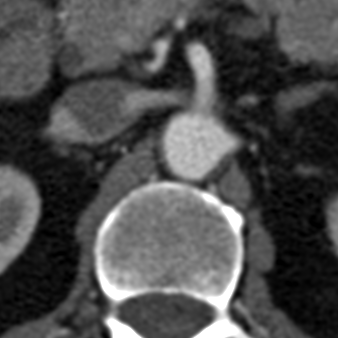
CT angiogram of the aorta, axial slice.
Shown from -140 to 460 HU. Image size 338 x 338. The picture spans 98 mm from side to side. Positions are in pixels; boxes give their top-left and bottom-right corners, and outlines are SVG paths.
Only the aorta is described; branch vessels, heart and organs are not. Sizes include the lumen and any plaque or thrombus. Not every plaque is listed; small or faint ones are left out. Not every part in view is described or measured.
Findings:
Aorta outline M190 111H199L232 137V148L202 179H182L164 158L166 128L179 113Z: no aneurysm, dissection or stenosis, 20 x 19 mm.
Impression:
No aneurysm, dissection or stenosis here.